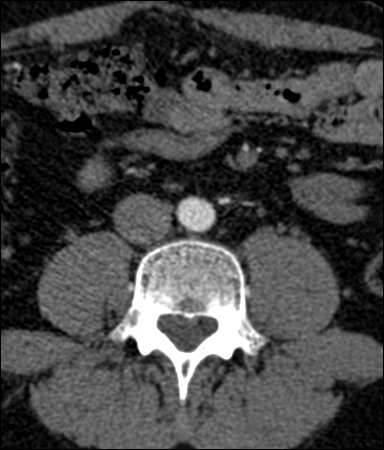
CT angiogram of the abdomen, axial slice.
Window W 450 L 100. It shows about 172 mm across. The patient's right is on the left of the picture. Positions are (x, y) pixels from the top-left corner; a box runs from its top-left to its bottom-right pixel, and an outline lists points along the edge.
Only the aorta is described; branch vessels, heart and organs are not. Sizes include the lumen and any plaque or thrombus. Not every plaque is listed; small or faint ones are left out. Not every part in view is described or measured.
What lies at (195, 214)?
Lumen of the abdominal aorta.
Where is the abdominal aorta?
(179, 198)-(213, 230).
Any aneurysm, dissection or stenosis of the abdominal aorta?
Normal.
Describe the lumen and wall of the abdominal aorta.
Lumen: about 210 HU.
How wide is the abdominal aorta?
16 x 14 mm.